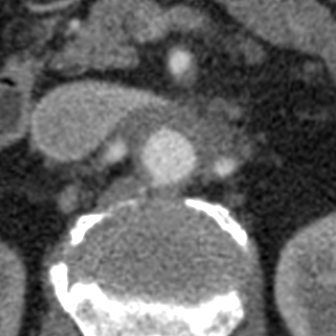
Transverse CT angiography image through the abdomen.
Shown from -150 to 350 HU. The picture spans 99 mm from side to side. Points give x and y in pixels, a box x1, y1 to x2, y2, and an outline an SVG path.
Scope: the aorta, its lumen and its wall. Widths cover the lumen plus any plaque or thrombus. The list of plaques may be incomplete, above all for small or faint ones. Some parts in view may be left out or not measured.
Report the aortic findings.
Abdominal aorta: x1=136 y1=125 x2=197 y2=185
- finding: not aneurysmal, dissected or narrowed
- size: about 18 mm across
- contrast-filled lumen: (x=168, y=156)
- non-calcified wall material: outline M155 125L161 129L142 148V162L152 176L147 179L136 166V144Z, on the right side